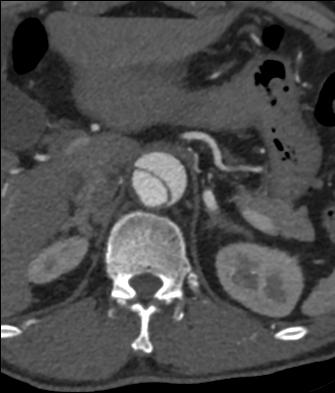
Axial CT angiogram image of the aorta.
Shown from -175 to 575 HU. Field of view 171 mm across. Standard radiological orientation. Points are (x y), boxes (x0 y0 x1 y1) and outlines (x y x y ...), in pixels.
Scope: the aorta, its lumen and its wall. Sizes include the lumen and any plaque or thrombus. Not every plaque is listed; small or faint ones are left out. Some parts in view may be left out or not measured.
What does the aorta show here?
Aorta outline (150 153 165 153 172 156 184 169 185 185 181 198 172 210 163 214 142 209 132 194 135 162): dissection, 32 x 28 mm. True lumen: outline (135 170 147 172 157 178 164 187 167 199 158 205 146 205 132 185), on the right posterior side. False lumen: (167 169), on the left anterior side, about 330 HU. Non-calcified plaque or thrombus: outline (133 190 146 206 158 206 165 202 171 204 178 198 180 200 172 210 156 214 153 211 142 209 136 203 132 194), along the posterior wall.